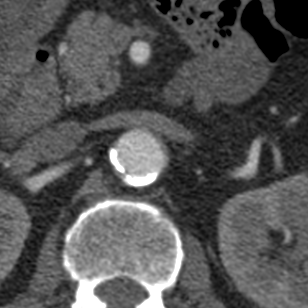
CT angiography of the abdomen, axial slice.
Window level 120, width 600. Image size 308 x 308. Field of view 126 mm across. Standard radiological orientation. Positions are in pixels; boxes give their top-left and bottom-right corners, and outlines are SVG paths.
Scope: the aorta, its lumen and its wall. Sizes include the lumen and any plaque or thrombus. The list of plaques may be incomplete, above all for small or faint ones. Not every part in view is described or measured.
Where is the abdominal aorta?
Outline M130 131L150 133L165 156V163L151 183L133 186L122 181L113 171L108 150Z.
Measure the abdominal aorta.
Diameter about 22 mm.
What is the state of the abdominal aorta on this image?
No aneurysm, dissection or stenosis.
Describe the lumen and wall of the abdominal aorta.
Lumen: outline M130 131L150 133L160 145L165 163L158 173H132L118 161V140Z. Wall calcification: (x=139, y=181), on the posterior side.